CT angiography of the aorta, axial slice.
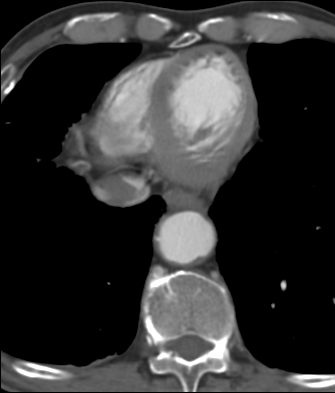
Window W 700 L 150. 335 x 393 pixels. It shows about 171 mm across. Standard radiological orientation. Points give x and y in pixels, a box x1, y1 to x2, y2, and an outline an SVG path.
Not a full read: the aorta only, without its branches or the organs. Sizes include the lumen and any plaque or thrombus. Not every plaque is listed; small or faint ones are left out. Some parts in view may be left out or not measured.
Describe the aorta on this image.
Aorta x1=153 y1=211 x2=213 y2=265: not aneurysmal, dissected or narrowed, about 30 mm across. Contrast-filled lumen: near 320 HU. Non-calcified wall material: (x=157, y=231), on the right side; (x=157, y=245), on the right posterior side.